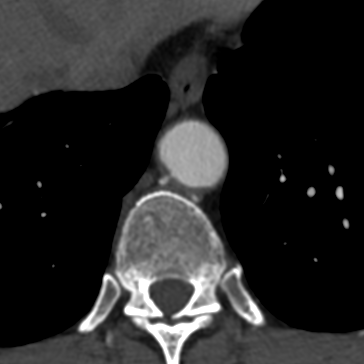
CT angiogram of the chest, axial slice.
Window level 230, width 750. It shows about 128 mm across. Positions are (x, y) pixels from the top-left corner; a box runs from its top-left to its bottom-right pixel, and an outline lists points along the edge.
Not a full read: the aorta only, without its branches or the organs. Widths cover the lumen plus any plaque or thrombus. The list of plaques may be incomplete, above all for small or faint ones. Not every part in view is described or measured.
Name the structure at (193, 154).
Lumen of the descending aorta.
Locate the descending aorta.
(161, 123)-(223, 185).
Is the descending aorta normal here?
No aneurysm, dissection or stenosis.
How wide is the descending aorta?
Measuring 24 by 20 mm.
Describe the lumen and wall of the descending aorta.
Lumen: about 340 HU.